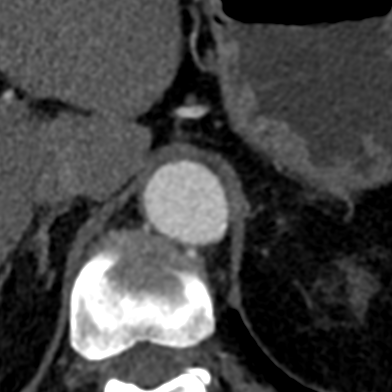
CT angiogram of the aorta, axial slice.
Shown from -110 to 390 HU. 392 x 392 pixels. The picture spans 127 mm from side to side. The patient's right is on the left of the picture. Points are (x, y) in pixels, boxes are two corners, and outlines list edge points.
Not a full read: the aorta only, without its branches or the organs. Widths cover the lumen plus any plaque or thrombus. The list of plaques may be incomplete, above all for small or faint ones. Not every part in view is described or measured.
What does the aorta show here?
Aorta (145, 163)-(227, 243): no aneurysm, dissection or stenosis, diameter about 27 mm. Patent lumen: about 230 HU.